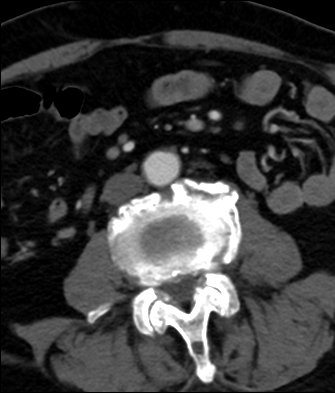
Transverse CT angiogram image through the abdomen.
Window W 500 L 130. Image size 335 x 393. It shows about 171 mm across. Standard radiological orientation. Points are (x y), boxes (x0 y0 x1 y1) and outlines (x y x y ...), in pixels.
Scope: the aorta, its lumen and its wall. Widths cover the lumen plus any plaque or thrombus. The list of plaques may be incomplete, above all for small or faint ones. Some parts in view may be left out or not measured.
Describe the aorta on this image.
Abdominal aorta (145 153 177 184): no aneurysm, dissection or stenosis, diameter about 17 mm. Contrast-filled lumen: near 230 HU.